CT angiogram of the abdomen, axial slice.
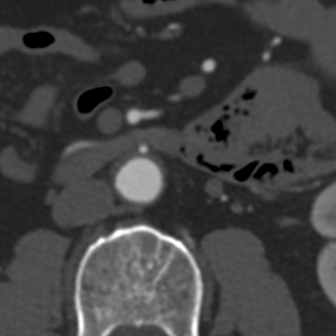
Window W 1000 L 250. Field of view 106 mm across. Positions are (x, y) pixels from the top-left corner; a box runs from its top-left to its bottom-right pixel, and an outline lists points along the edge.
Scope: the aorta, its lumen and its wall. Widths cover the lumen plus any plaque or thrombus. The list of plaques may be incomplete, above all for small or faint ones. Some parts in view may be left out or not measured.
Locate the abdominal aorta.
(116, 157)-(162, 202).
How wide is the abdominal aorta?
Diameter about 15 mm.
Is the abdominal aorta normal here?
Single lumen, without aneurysm or stenosis.
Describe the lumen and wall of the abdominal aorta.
Lumen: near 420 HU.